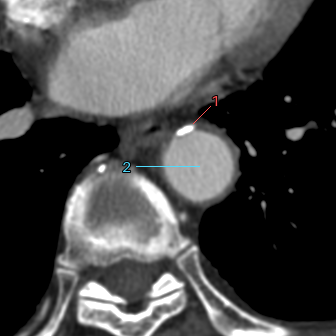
Transverse CT angiography image through the chest.
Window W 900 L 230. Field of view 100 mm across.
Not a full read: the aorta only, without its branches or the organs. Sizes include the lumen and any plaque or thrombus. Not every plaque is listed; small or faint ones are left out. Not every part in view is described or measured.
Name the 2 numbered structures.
1. Calcified plaque in the descending thoracic aorta.
2. Lumen of the descending thoracic aorta.
No aneurysm, dissection or stenosis here. Atherosclerosis, with calcified plaque.